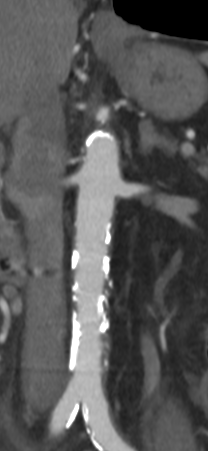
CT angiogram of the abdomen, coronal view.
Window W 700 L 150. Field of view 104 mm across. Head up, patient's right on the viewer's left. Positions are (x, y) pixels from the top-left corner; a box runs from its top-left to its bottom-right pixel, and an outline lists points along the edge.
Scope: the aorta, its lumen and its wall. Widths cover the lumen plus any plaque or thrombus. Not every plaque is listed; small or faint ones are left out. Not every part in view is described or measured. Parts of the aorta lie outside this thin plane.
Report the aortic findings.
Abdominal aorta outline (99, 133) (114, 136) (121, 180) (141, 189) (126, 192) (114, 203) (108, 247) (110, 339) (104, 394) (111, 415) (52, 417) (71, 374) (71, 246) (75, 234) (71, 226) (79, 188) (68, 178) (81, 165) (84, 148): not aneurysmal, dissected or narrowed, up to about 22 mm wide on this picture. Contrast-filled lumen: (99, 180). Non-calcified wall material: (103, 377); (106, 344); (113, 219). Wall calcification: (74, 259); (75, 343); (75, 411); (103, 328); (106, 260); (108, 238).